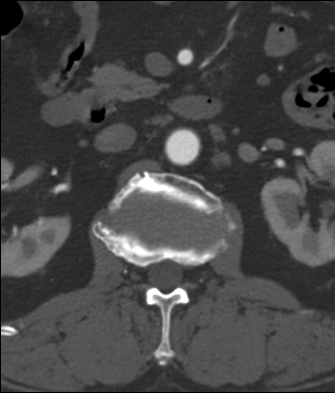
CT angiogram of the abdomen, axial slice.
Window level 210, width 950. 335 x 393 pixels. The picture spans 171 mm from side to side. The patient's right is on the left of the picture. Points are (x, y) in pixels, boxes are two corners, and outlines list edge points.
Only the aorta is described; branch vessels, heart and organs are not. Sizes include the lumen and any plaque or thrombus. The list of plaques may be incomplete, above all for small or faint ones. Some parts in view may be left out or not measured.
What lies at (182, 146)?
Lumen of the abdominal aorta.
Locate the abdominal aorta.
(165, 130)-(199, 164).
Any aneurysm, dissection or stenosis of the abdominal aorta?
Not aneurysmal, dissected or narrowed.
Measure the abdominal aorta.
About 18 mm across.
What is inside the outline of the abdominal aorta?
Lumen: about 480 HU.